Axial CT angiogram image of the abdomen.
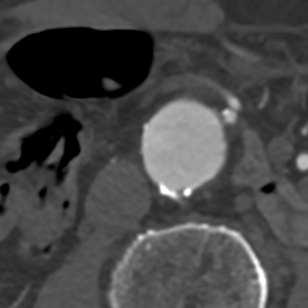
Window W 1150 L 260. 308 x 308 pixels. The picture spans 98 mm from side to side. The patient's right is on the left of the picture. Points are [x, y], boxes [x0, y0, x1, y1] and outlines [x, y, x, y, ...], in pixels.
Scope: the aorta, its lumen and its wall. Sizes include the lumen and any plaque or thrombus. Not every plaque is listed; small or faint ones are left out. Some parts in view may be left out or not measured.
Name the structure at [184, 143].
Patent lumen of the abdominal aorta.
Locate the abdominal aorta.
[135, 100, 231, 198].
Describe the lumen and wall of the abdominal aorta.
Patent lumen: near 410 HU. Calcified plaque: [164, 190], on the right posterior side; [187, 192], along the posterior wall.
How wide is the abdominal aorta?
Measuring 32 by 28 mm.
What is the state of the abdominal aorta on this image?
Aneurysmal dilatation.